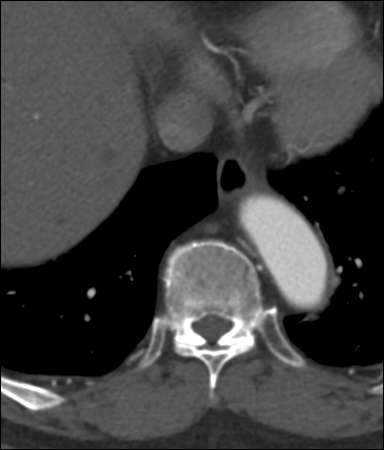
Transverse CT angiography image through the chest.
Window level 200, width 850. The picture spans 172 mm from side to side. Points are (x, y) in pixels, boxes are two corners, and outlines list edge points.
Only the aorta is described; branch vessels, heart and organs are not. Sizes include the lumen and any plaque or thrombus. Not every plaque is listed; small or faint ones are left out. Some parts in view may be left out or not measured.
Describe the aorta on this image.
Descending thoracic aorta: (242, 197)-(333, 306)
- finding: not aneurysmal, dissected or narrowed
- size: seen along its length, about 27 mm in width
- lumen: about 410 HU
- non-calcified plaque or thrombus: outline (327, 264) (332, 266) (332, 290) (330, 295) (321, 301) (326, 286)